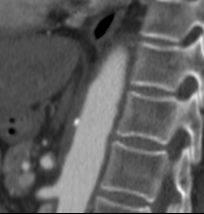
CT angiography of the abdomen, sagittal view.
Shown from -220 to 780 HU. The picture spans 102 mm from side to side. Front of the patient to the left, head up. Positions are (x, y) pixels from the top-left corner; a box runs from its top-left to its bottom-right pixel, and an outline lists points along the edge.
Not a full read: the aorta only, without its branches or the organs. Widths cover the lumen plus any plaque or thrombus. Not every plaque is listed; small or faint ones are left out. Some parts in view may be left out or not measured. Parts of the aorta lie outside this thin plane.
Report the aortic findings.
Aorta from the diaphragm to the abdominal part outline (114, 51) (123, 51) (126, 54) (123, 86) (106, 139) (103, 160) (95, 185) (84, 209) (85, 212) (56, 212) (58, 206) (56, 201) (60, 200) (62, 165) (65, 163) (65, 157) (69, 153) (76, 130) (70, 122) (82, 111) (96, 64) (105, 61): single lumen, without aneurysm or stenosis, up to about 18 mm wide on this picture. Non-calcified plaque or thrombus: (98, 68). Calcified plaque: (76, 122).